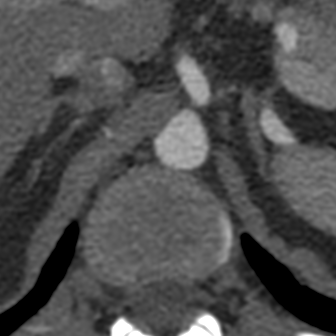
Axial CT angiography image of the aorta.
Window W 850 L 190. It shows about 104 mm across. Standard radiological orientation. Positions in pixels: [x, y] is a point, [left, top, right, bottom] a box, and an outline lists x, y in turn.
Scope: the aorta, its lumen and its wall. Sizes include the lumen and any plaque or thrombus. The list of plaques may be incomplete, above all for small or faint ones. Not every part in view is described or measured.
FINDINGS
Aorta [158, 114, 204, 167]: normal, measuring 17 by 15 mm. Lumen: about 300 HU.
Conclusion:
Normal aorta here.